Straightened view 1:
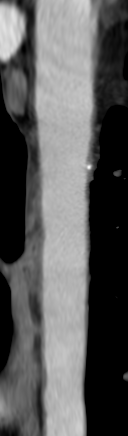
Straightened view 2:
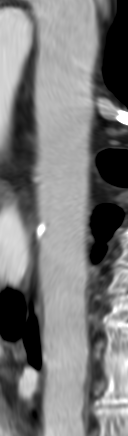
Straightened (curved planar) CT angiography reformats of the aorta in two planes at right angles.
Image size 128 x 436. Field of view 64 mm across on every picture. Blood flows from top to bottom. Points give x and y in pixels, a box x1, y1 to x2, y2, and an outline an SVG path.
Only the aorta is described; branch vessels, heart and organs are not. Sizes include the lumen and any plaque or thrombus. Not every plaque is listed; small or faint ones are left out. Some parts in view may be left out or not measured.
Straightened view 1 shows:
Aorta from the ascending part to the descending thoracic part x1=36 y1=0 x2=99 y2=435: single lumen, without aneurysm or stenosis, greatest width here about 28 mm. Non-calcified wall material: (x=87, y=194); outline M94 124L99 143L98 151L94 156V172L88 180L87 173L93 165L87 157L91 126Z; (x=94, y=115). Wall calcification: (x=89, y=167).
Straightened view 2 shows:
Aorta from the ascending part to the descending thoracic part x1=28 y1=0 x2=95 y2=435: not aneurysmal, dissected or narrowed, greatest width here about 28 mm. Non-calcified wall material: (x=88, y=229). Wall calcification: (x=41, y=229).
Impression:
No aneurysm, dissection or stenosis here. Atherosclerosis, with calcified plaque and non-calcified plaque or thrombus.